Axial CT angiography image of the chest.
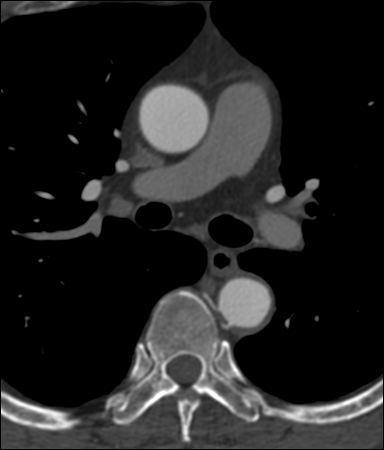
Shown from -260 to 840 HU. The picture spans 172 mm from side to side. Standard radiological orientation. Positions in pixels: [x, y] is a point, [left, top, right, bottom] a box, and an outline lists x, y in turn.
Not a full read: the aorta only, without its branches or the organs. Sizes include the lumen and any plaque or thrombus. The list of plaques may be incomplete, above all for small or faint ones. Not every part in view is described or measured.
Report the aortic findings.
[{"segment": "proximal ascending aorta", "location": "[141, 87, 206, 150]", "finding": "no aneurysm, dissection or stenosis", "size": "30 x 28 mm"},
{"segment": "descending aorta", "location": "[221, 279, 267, 324]", "finding": "single lumen, without aneurysm or stenosis", "size": "22 x 20 mm"}]